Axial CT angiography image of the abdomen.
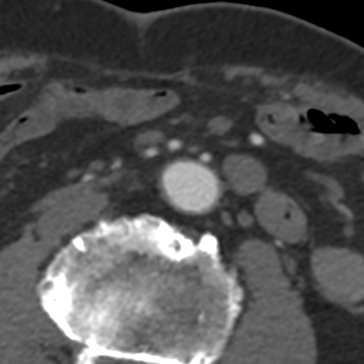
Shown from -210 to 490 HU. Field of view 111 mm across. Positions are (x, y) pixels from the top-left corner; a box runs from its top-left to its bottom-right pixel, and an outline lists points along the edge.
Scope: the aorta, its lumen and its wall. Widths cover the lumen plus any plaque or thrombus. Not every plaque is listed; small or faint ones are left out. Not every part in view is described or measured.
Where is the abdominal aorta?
(159, 160)-(218, 212).
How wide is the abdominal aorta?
Measuring 19 by 16 mm.
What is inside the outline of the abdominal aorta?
Contrast-filled lumen: near 280 HU.
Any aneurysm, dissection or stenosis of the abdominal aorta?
Not aneurysmal, dissected or narrowed.